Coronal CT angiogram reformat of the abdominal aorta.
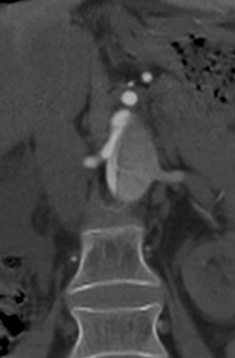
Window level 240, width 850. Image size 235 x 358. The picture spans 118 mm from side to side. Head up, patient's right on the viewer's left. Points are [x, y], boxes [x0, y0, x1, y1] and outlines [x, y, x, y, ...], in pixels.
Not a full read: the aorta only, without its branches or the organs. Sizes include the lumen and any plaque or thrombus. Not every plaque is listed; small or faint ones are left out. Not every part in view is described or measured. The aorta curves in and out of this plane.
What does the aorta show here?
Abdominal aorta: [102, 111, 158, 200]
- finding: dissection, with two lumens
- size: up to about 22 mm wide on this picture
- true lumen: [119, 124], about 330 HU
- false lumen: [136, 179], near 170 HU
- non-calcified wall material: outline [128, 125, 139, 125, 145, 128, 153, 145, 120, 146, 120, 138, 124, 136, 124, 130]